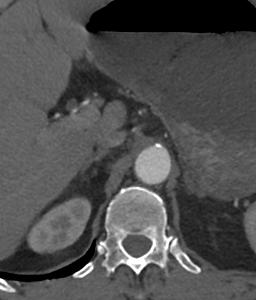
CT angiogram of the aorta, axial slice.
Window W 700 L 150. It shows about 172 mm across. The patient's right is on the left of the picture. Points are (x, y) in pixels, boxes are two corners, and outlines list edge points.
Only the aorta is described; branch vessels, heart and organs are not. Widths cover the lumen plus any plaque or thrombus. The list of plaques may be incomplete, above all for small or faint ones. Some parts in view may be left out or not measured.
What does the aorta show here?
Aorta outline (155, 144) (160, 144) (166, 150) (169, 158) (169, 170) (161, 181) (148, 183) (138, 175) (136, 171) (136, 160) (144, 150): no aneurysm, dissection or stenosis, 27 x 23 mm. Wall calcification: (158, 145), on the anterior side.